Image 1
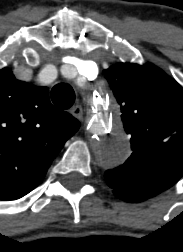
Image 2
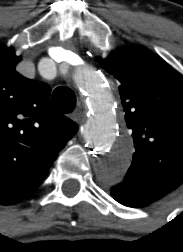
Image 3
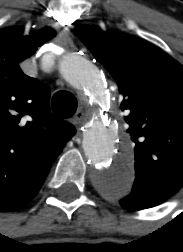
CT of the aorta, axial stack going downward.
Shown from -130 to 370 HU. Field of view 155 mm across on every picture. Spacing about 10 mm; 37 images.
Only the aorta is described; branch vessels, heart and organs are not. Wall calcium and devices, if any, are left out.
Images 1-3 pass through the aortic arch.
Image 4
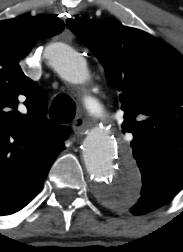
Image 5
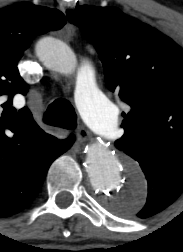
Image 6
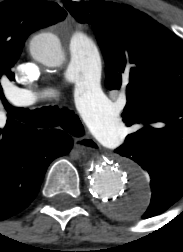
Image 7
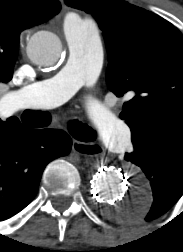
Images 4-7 pass through the ascending aorta and descending thoracic aorta.
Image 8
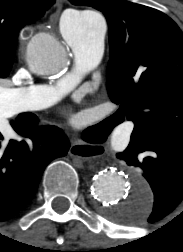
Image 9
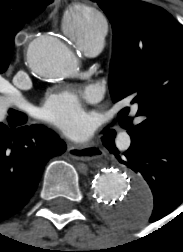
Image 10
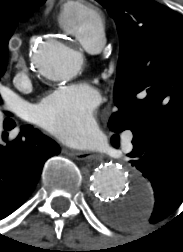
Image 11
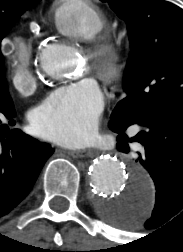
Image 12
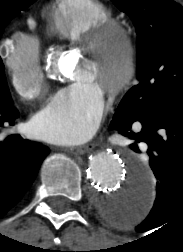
Images 8 to 12: ascending aorta and descending thoracic aorta.
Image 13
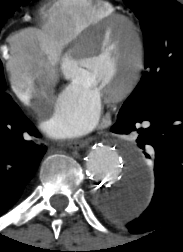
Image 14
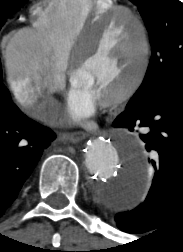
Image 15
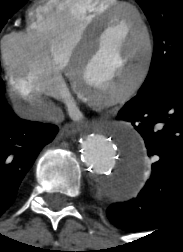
Images 13 to 15: descending thoracic aorta.
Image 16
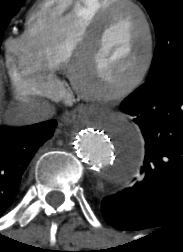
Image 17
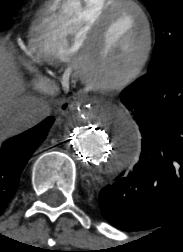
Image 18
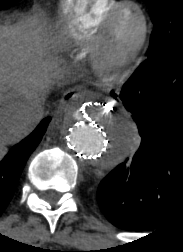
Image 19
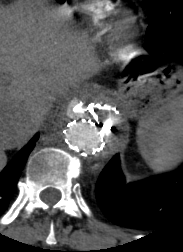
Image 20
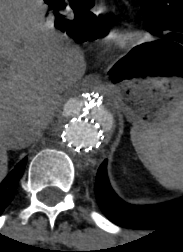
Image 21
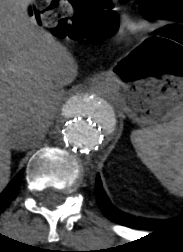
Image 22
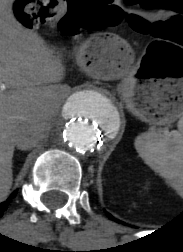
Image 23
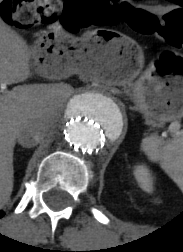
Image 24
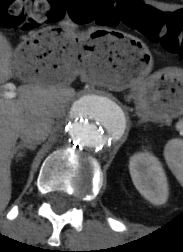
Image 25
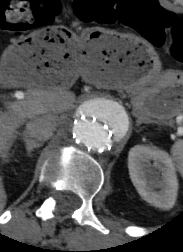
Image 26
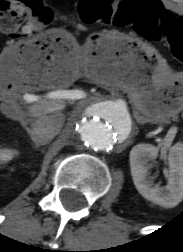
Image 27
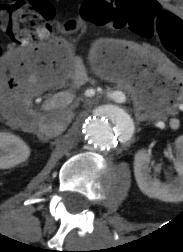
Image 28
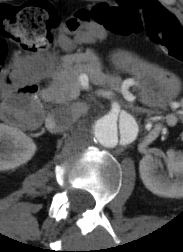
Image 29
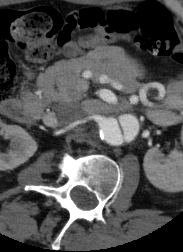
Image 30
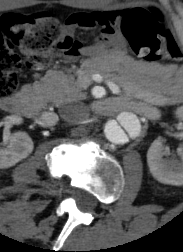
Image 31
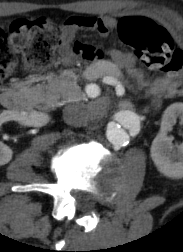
Images 28 to 31: abdominal aorta.
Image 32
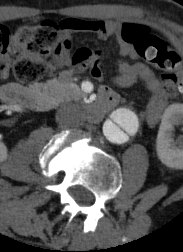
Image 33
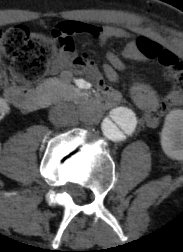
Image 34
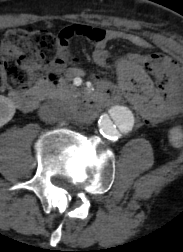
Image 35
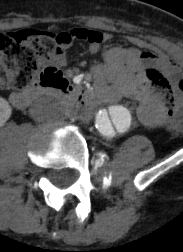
Images 32-35 pass through the abdominal aorta.
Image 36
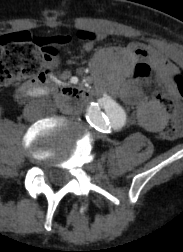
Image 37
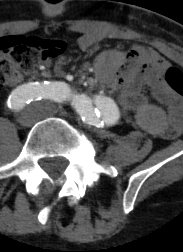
Images 36-37 pass through the aortic bifurcation.
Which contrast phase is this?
Arterial phase.
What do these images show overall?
Taken as a whole, the scan shows an aortic aneurysm.